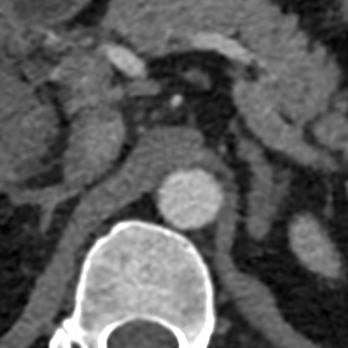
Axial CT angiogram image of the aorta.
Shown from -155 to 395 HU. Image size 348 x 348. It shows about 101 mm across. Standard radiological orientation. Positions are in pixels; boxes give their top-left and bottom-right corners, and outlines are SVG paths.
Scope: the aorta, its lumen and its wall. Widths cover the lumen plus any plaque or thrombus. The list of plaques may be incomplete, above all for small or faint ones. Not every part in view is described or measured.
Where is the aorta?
x1=159 y1=167 x2=222 y2=228.
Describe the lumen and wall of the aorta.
Lumen: near 220 HU.
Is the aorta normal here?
Unremarkable.
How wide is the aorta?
19 x 18 mm.